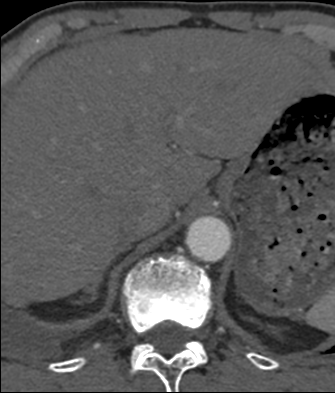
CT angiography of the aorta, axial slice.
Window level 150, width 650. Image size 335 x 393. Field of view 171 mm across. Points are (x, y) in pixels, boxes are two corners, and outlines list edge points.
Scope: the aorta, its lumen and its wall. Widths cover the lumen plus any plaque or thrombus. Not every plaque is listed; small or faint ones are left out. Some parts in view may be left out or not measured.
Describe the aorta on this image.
Aorta (187, 217)-(228, 260): single lumen, without aneurysm or stenosis, about 22 mm across. Lumen: near 240 HU.